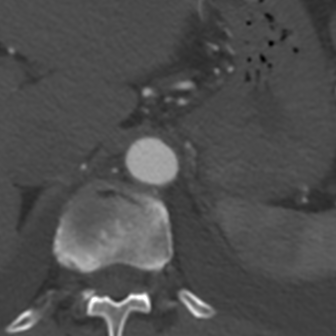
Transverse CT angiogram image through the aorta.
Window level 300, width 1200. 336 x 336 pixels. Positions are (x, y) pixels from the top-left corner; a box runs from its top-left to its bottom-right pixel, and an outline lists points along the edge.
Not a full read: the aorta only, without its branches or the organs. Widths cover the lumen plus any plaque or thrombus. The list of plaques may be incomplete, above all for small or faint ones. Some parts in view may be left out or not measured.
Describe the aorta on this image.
[{"segment": "aorta", "location": "(126, 136)-(177, 185)", "finding": "single lumen, without aneurysm or stenosis", "patent lumen": "about 460 HU"}]